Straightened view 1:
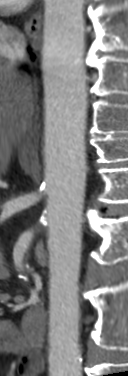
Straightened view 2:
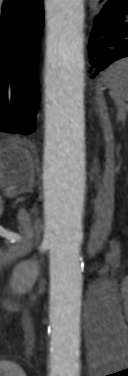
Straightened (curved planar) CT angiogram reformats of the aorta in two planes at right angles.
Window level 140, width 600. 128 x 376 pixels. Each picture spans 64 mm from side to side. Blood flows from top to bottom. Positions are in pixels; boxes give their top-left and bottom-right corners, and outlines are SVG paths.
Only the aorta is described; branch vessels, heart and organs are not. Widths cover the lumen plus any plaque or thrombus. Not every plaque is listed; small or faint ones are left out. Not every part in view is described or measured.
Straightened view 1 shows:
Aorta from the descending thoracic part to the abdominal part: outline M45 0H85L82 11L86 76V127L83 135L85 184L77 278L79 309L77 338L82 359L81 375L49 374L48 230L40 223L42 212L47 204V196L36 192L45 176V80L42 67Z
- finding: no aneurysm, dissection or stenosis
- size: up to about 21 mm wide on this picture
- wall calcification: (x=42, y=186); (x=44, y=222); (x=80, y=359)
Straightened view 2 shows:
Aorta from the descending thoracic part to the abdominal part: outline M45 0H83L85 188L79 246L84 264L80 273L79 375L47 373L50 257L42 249L45 232L42 183L46 130Z
- finding: not aneurysmal, dissected or narrowed
- size: greatest width here about 21 mm
- wall calcification: (x=49, y=330); (x=82, y=265)
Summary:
No aneurysm, dissection or stenosis here. Atherosclerosis, with calcified plaque.